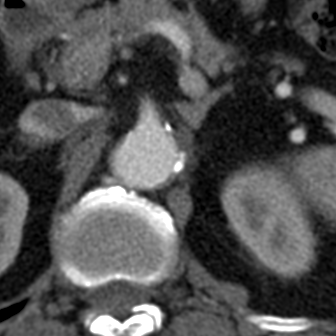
Axial CT angiogram image of the abdomen.
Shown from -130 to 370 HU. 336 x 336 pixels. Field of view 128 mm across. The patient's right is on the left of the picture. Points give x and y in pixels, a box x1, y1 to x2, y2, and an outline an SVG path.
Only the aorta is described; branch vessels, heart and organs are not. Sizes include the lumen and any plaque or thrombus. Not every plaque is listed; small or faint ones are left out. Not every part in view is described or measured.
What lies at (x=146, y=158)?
Lumen of the abdominal aorta.
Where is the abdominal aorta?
Outline M139 126L166 130L182 155L180 169L151 187L128 185L116 171V154Z.
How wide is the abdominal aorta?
About 24 mm across.
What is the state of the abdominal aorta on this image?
Single lumen, without aneurysm or stenosis.
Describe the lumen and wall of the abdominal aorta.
Lumen: about 230 HU. Calcified plaque: (x=177, y=167), on the left side.